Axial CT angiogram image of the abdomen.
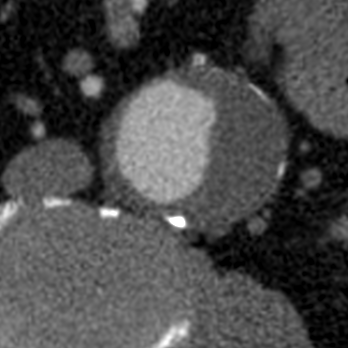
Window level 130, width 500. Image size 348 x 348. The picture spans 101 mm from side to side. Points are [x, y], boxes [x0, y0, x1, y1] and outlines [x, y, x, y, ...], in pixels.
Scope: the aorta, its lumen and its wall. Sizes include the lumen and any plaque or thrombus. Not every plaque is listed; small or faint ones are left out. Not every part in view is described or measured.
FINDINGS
Abdominal aorta [102, 58, 285, 227]: aneurysmal dilatation, diameter about 50 mm. Patent lumen: [164, 141], on the right side, about 200 HU. Non-calcified plaque or thrombus: [244, 154], on the left side, about 30 HU. Calcified plaque: [178, 221], on the posterior side.
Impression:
Aneurysm of the abdominal aorta. Calcified and non-calcified wall material.